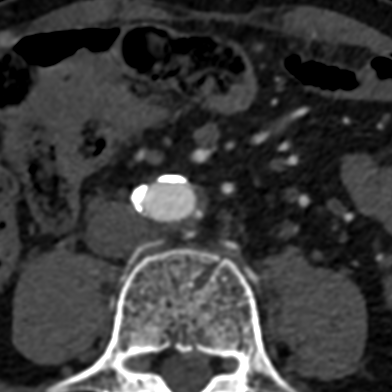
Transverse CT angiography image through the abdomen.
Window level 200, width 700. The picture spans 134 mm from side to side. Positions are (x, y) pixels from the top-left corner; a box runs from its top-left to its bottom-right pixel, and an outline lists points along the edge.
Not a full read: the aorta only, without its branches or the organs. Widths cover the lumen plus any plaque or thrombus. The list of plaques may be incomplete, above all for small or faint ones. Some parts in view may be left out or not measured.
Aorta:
Abdominal aorta (132, 174)-(205, 226): wall thickened by plaque or thrombus, with at most mild narrowing of the lumen, short axis about 17 mm (oblique cut). Patent lumen: outline (153, 184) (189, 188) (195, 198) (193, 210) (177, 220) (153, 218) (145, 209) (145, 202) (153, 196) (150, 190), taking 50% of the vessel's area, about 330 HU. Non-calcified wall material: (187, 221), on the left posterior side; (200, 204), on the left side. Wall calcification: (137, 194), on the right side; (172, 178), on the anterior side.
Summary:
Wall thickening (plaque or thrombus) of the abdominal aorta. Aortic wall calcification.